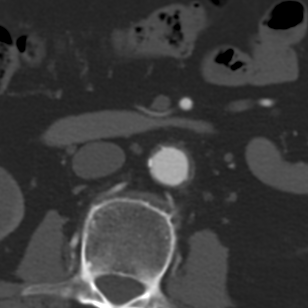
CT angiogram of the abdomen, axial slice.
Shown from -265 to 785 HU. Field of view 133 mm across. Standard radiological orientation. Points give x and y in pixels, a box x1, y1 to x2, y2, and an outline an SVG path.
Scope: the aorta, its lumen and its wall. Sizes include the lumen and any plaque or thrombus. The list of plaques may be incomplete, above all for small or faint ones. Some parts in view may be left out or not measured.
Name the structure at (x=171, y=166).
Patent lumen of the abdominal aorta.
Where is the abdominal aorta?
Outline M161 145H176L189 155L191 171L182 182L166 184L150 173L149 157Z.
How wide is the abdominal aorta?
About 18 mm across.
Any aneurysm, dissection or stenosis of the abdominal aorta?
No aneurysm, dissection or stenosis.
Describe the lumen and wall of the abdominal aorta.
Patent lumen: outline M169 148L183 152L188 163L186 178L178 184H167L152 175L155 171L153 156L158 151Z, near 430 HU.